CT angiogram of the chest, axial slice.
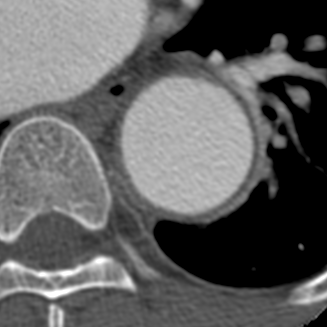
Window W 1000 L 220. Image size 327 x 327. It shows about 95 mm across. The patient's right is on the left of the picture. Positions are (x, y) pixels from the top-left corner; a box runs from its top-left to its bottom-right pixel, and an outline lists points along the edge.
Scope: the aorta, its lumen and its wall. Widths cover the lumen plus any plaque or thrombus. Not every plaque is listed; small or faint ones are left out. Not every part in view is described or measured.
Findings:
Descending aorta outline (164, 79) (197, 79) (226, 90) (241, 109) (252, 134) (250, 167) (243, 181) (222, 202) (197, 213) (166, 209) (148, 200) (136, 188) (124, 162) (122, 125) (127, 111) (150, 86): aneurysmal dilatation, about 39 mm across. Contrast-filled lumen: about 410 HU.
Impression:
Aneurysm of the descending aorta.